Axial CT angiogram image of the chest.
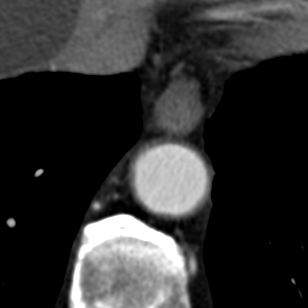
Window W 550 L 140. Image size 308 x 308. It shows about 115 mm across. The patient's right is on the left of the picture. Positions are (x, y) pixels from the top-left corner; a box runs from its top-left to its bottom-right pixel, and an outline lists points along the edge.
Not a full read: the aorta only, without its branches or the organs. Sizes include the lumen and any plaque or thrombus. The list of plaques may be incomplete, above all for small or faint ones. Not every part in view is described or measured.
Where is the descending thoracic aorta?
(136, 145)-(205, 213).
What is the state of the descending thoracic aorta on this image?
Not aneurysmal, dissected or narrowed.
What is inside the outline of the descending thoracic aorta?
Lumen: about 280 HU.
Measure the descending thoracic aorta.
Measuring 27 by 26 mm.